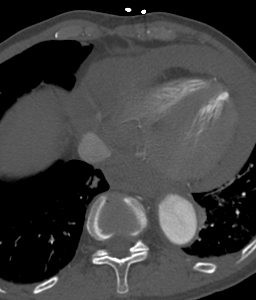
CT angiography of the aorta, axial slice.
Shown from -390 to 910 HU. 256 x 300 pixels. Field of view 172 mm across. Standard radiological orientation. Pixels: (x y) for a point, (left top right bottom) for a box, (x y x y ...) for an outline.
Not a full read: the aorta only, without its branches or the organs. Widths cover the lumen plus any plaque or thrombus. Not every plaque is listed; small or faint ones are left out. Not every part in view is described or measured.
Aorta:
Aorta (158 193 197 244): not aneurysmal, dissected or narrowed, short axis about 26 mm (oblique cut). Contrast-filled lumen: about 470 HU.
Impression:
No aneurysm, dissection or stenosis here.